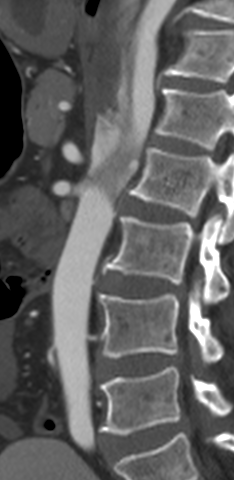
CT angiogram of the abdomen, sagittal view.
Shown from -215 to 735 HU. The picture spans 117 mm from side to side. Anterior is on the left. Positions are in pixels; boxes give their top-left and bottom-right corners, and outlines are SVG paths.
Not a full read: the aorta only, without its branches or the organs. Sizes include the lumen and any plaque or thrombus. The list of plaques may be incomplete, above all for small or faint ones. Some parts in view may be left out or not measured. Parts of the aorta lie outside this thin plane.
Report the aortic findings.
Aorta from the descending thoracic part to the abdominal part: outline M114 0L175 1L155 35L154 101L147 133L135 170L113 200L112 223L106 229L77 211V190L90 176L93 115L99 114L97 102L105 94L99 85L109 78L96 65L112 36L106 20L111 18Z
- finding: dissection, with two lumens
- size: up to about 26 mm wide on this picture
- true lumen: outline M88 181L101 183L110 193V197L106 199L113 206L112 223L109 228L78 210L80 201L77 193L78 187Z; outline M148 0L175 1L155 35L156 52L152 78L153 109L141 148L138 153H133L128 143L131 131L133 66L136 54V45L133 42Z
- false lumen: outline M99 117L104 118L113 126H118L123 136L119 138L115 152H112L100 167L90 173L95 128Z; outline M123 76L126 78L127 85V108L123 116L124 123L120 124L116 119L117 114L121 111L117 96Z; outline M125 0H134L137 3L133 12L126 7Z
- non-calcified wall material: (x=95, y=118)
Abdominal aorta: outline M77 212H81L82 215L108 230L94 265L86 319L85 350L89 374L88 408L93 433L92 441H75L70 431L67 398L58 354L54 347L52 291L55 273Z
- finding: no aneurysm, dissection or stenosis
- size: up to about 18 mm wide on this picture